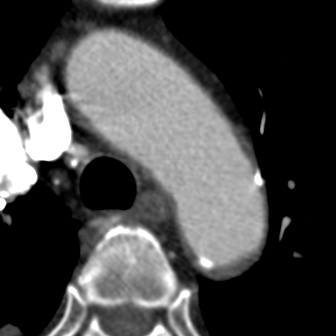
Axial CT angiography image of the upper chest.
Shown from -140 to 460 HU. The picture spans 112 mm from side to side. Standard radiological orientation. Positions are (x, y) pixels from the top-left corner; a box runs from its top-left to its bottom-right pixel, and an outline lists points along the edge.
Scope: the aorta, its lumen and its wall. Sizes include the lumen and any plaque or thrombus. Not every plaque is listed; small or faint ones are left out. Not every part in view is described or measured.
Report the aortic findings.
Aortic arch outline (104, 29) (140, 39) (174, 61) (226, 119) (242, 151) (260, 173) (264, 183) (264, 235) (258, 247) (245, 258) (217, 268) (199, 266) (182, 235) (174, 199) (147, 167) (104, 139) (67, 98) (65, 68) (71, 50) (92, 31): no aneurysm, dissection or stenosis, cut lengthwise, about 34 mm wide. Calcified plaque: (205, 262); (258, 179).